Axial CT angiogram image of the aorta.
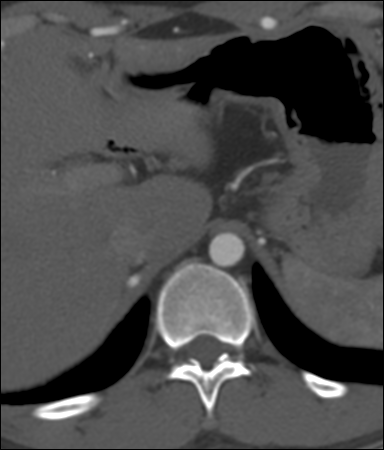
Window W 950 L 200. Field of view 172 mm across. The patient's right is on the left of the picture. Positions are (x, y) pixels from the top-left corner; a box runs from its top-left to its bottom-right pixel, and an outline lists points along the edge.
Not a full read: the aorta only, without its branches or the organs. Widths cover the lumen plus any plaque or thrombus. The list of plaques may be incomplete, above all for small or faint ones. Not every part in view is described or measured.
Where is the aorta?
(212, 236)-(240, 263).
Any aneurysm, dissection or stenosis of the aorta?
No aneurysm, dissection or stenosis.
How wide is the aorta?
Measuring 14 by 12 mm.
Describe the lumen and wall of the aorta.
Patent lumen: about 320 HU.